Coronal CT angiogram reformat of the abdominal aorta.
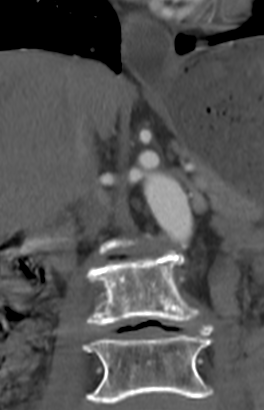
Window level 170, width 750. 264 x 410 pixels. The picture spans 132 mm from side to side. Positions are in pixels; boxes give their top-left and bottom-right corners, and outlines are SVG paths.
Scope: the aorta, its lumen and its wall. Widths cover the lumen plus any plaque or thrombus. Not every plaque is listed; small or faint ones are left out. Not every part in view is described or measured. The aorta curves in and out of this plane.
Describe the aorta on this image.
Abdominal aorta outline M139 161H145L154 166V171L170 176L179 183L191 213V230L185 243L173 242L146 206L148 204L144 194L146 181L137 173V169L141 168Z: no aneurysm, dissection or stenosis, up to about 19 mm wide on this picture.